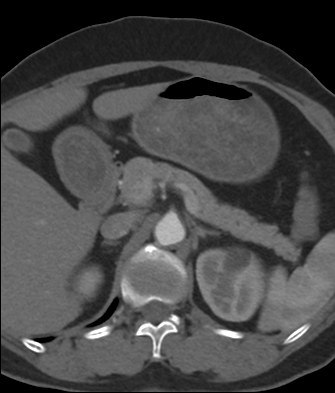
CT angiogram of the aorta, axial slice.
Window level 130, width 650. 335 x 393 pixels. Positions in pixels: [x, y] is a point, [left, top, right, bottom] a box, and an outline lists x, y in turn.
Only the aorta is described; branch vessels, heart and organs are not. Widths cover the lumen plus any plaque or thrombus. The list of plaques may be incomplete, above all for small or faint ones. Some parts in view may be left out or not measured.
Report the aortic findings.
Aorta: [155, 211, 184, 245]
- finding: not aneurysmal, dissected or narrowed